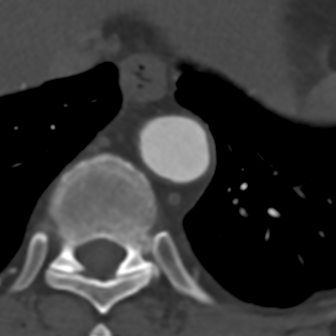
Axial CT angiography image of the chest.
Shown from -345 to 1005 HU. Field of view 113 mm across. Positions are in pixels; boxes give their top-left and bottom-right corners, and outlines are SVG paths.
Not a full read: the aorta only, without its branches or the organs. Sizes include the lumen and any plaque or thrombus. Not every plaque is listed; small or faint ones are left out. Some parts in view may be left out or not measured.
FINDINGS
Descending aorta x1=141 y1=117 x2=210 y2=181: no aneurysm, dissection or stenosis, measuring 24 by 21 mm.
IMPRESSION
No aneurysm, dissection or stenosis here.